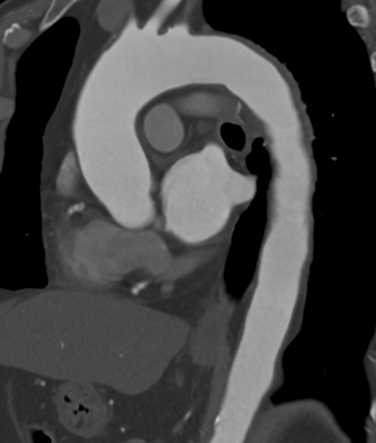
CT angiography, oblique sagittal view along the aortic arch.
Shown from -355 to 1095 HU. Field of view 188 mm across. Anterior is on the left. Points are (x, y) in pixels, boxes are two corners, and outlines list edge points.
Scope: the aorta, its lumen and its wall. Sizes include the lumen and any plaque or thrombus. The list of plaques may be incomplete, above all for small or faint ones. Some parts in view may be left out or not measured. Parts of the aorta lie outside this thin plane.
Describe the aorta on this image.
Aorta from the ascending part to the descending thoracic part (74, 24)-(311, 442): single lumen, without aneurysm or stenosis, greatest width here about 34 mm. Non-calcified plaque or thrombus: (240, 336); (261, 124); outline (241, 39) (250, 41) (279, 62) (296, 87) (296, 94) (301, 103) (300, 108) (304, 110) (303, 115) (307, 118) (311, 130) (309, 132) (311, 142) (306, 149) (301, 146) (301, 126) (287, 83) (270, 61) (240, 42). Wall calcification: (170, 31).